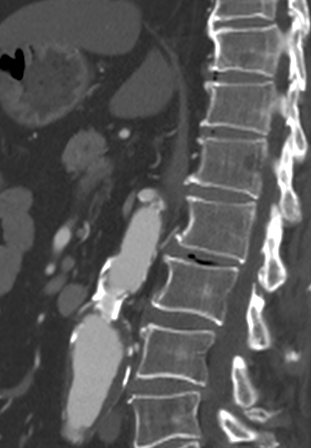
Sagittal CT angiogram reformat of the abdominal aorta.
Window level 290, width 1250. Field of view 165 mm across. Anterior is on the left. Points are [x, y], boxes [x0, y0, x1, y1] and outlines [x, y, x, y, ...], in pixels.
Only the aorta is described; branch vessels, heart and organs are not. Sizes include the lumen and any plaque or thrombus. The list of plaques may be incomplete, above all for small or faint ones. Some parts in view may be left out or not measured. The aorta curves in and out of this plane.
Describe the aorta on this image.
Abdominal aorta outline [140, 189, 151, 189, 160, 196, 164, 206, 160, 213, 161, 233, 156, 237, 154, 243, 157, 246, 154, 248, 156, 254, 151, 258, 151, 261, 122, 249, 134, 216, 142, 208, 148, 207, 147, 203, 138, 197]: no aneurysm, dissection or stenosis, up to about 16 mm wide on this picture. Lumen: outline [148, 207, 154, 211, 154, 216, 159, 220, 159, 228, 161, 229, 156, 237, 150, 260, 143, 259, 122, 248, 134, 216, 142, 208].
Abdominal aorta outline [121, 250, 151, 262, 144, 282, 125, 297, 118, 310, 117, 317, 126, 322, 135, 345, 130, 378, 109, 405, 68, 405, 70, 389, 65, 383, 73, 381, 65, 378, 70, 336, 77, 323, 93, 315, 92, 295, 99, 272, 108, 258]: aneurysmal, up to about 32 mm wide on this picture. Lumen: [97, 354]; [127, 272]. Non-calcified wall material: outline [69, 352, 73, 353, 72, 379, 65, 378, 68, 367, 65, 362, 69, 360]; outline [123, 356, 126, 356, 130, 362, 121, 377, 121, 392, 115, 394, 114, 402, 109, 405, 102, 405, 111, 379, 115, 375]; outline [117, 319, 121, 320, 126, 332, 129, 332, 132, 337, 132, 341, 127, 346, 118, 341, 116, 332, 111, 329, 112, 322]. Wall calcification: [73, 338]; [114, 315]; [125, 381]; [130, 351].